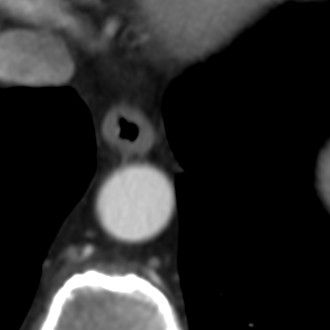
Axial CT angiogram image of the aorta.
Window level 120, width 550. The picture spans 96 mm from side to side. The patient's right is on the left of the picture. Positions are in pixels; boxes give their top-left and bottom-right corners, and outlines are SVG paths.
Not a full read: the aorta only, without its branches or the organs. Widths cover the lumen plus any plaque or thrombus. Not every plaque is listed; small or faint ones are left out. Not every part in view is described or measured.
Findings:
Aorta outline M128 169L157 173L169 190V210L164 220L140 237H120L113 232L105 224L101 209L103 190Z: unremarkable, diameter about 20 mm.
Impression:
Normal aorta here.